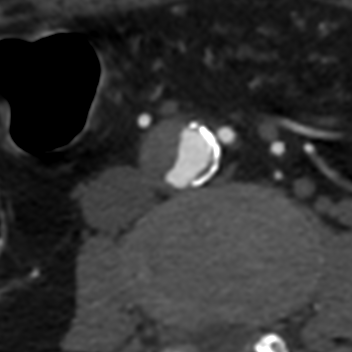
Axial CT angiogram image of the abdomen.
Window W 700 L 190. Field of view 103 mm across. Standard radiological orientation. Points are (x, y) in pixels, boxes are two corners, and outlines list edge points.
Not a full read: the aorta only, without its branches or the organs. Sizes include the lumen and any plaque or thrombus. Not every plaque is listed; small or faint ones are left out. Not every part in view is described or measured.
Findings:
Abdominal aorta outline (173, 121) (186, 121) (210, 152) (208, 168) (187, 187) (166, 185) (149, 164) (151, 139): dissection, diameter about 18 mm. True lumen: outline (188, 127) (203, 138) (210, 159) (192, 180) (179, 186) (168, 180) (168, 174) (179, 159) (181, 134), on the left side, about 360 HU. False lumen: (164, 151), along the right anterior wall, near 60 HU.
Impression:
Dissection of the abdominal aorta.